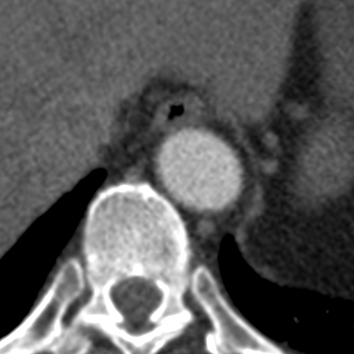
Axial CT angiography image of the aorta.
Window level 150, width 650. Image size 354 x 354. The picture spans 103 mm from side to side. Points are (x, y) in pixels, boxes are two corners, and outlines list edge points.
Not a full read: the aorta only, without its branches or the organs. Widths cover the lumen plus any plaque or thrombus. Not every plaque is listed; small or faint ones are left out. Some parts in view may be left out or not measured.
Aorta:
Aorta outline (182, 129) (210, 133) (227, 145) (238, 161) (238, 192) (222, 208) (189, 206) (163, 182) (159, 171) (161, 145): single lumen, without aneurysm or stenosis, about 21 mm wide, cut at a slant. Contrast-filled lumen: near 270 HU.
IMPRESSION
No aneurysm, dissection or stenosis here.